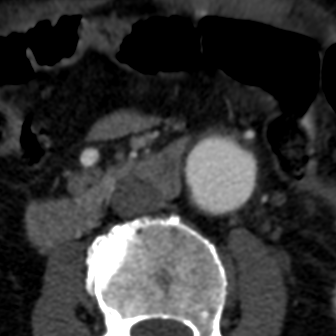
Transverse CT angiogram image through the abdomen.
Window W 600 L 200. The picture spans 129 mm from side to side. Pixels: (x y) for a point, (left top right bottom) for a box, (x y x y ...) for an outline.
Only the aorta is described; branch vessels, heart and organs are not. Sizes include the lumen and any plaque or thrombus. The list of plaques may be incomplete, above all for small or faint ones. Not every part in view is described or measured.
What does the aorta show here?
[{"segment": "abdominal aorta", "location": "(186 130 255 213)", "finding": "aneurysm", "size": "measuring 32 by 27 mm", "non-calcified plaque or thrombus": "outline (214 130 240 133 251 144 253 152 240 148 229 138 204 137), along the anterior wall, near 50 HU"}]